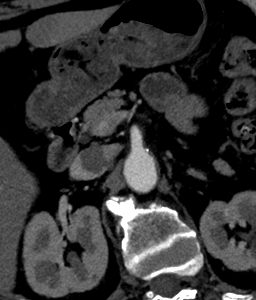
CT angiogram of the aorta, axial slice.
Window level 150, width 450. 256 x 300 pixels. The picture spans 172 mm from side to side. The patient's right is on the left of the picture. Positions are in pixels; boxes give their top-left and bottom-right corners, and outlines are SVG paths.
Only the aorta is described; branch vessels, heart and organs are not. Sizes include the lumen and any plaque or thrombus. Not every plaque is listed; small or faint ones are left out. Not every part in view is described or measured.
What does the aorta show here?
[{"segment": "aorta", "location": "x1=124 y1=148 x2=160 y2=190", "finding": "mild dilatation", "size": "29 x 24 mm", "lumen": "about 230 HU", "non-calcified wall material": "outline M154 157L160 168V182L157 185L154 184L157 177L153 161Z, along the left wall"}]